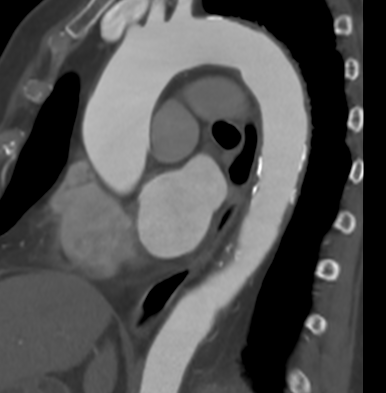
Oblique sagittal (candy-cane) CT angiogram reformat of the thoracic aorta.
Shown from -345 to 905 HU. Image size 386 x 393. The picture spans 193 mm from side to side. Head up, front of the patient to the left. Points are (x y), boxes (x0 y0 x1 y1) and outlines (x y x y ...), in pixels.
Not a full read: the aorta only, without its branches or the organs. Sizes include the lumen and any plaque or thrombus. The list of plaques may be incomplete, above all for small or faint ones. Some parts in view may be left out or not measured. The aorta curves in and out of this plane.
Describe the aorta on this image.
Aorta from the ascending part to the diaphragm (82 8 309 392): no aneurysm, dissection or stenosis, up to about 34 mm wide on this picture. Non-calcified plaque or thrombus: (225 261); (234 245). Wall calcification: (212 18); (260 167); (303 156).